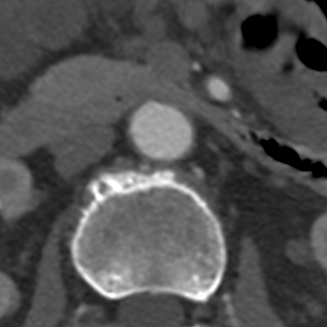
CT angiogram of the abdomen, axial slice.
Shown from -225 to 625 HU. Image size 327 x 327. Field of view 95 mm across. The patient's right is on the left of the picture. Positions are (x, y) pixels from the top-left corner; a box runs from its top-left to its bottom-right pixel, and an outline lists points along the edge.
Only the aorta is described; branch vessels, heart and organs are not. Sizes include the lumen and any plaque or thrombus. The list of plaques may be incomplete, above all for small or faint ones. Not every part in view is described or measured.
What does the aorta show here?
Abdominal aorta outline (145, 104) (169, 106) (185, 118) (190, 141) (178, 156) (154, 158) (136, 144) (131, 123): not aneurysmal, dissected or narrowed, measuring 18 by 16 mm.